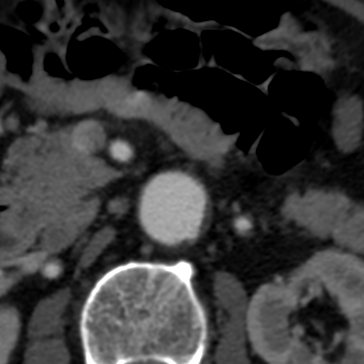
Axial CT angiography image of the abdomen.
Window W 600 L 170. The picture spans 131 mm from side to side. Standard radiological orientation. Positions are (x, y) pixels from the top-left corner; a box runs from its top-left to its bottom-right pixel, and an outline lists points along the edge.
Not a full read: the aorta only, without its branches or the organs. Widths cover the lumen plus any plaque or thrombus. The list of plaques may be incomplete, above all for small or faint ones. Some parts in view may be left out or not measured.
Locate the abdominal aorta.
(136, 172)-(212, 247).
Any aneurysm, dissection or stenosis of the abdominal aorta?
Wider than usual; no dissection or stenosis.
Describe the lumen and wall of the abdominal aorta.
Lumen: outline (165, 173) (185, 175) (202, 190) (202, 217) (192, 238) (168, 243) (154, 238) (142, 222) (142, 196) (149, 183), near 260 HU. Non-calcified wall material: (184, 242), on the posterior side; outline (207, 198) (212, 202) (212, 216) (200, 234) (198, 226), on the left side.
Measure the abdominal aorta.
Diameter about 28 mm.